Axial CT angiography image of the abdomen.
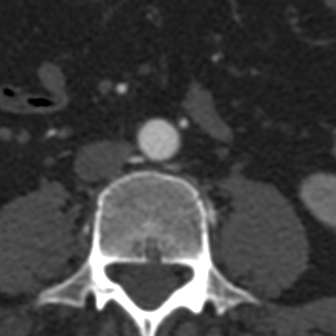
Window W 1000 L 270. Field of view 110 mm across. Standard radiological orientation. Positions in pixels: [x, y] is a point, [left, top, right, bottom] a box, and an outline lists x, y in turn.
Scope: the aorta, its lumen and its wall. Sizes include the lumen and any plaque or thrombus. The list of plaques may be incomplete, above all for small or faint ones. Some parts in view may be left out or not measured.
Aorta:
Abdominal aorta outline [152, 119, 171, 123, 179, 135, 179, 146, 168, 159, 150, 157, 137, 142, 139, 129]: normal, measuring 14 by 13 mm. Contrast-filled lumen: about 440 HU.
Summary:
Normal aorta here.